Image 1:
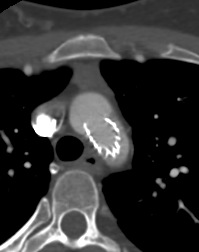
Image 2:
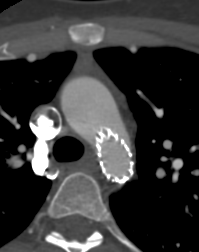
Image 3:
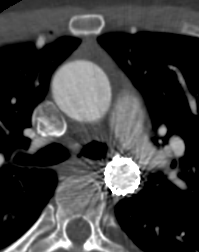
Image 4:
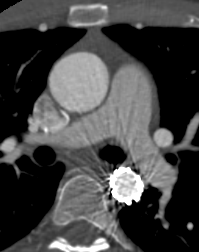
CT of the aorta, axial stack going downward.
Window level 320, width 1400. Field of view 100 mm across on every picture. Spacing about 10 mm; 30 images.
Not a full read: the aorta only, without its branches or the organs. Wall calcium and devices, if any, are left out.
Images 1 to 4: ascending aorta, aortic arch and descending thoracic aorta.
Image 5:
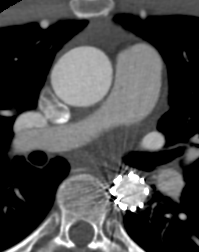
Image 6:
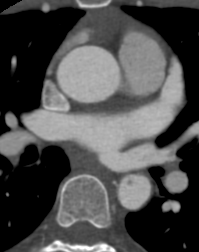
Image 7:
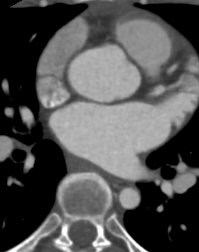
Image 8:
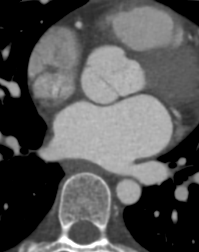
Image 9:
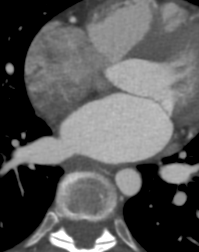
Images 5-9 pass through the ascending aorta and descending thoracic aorta.
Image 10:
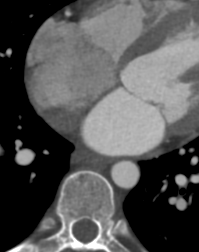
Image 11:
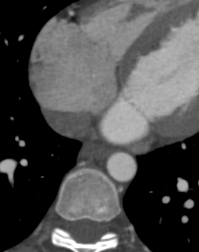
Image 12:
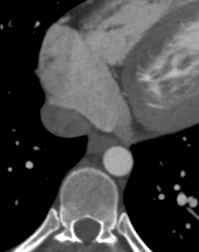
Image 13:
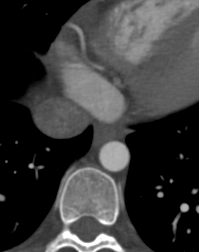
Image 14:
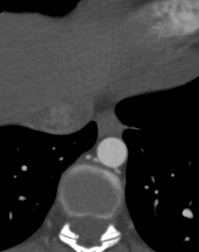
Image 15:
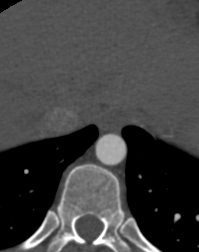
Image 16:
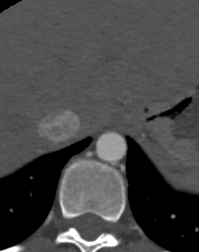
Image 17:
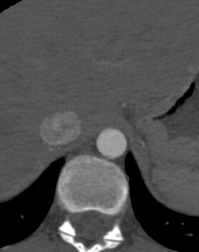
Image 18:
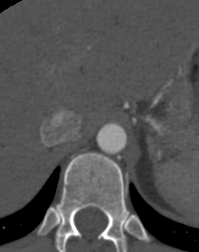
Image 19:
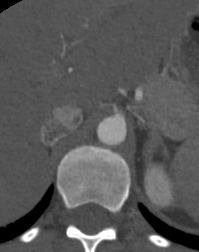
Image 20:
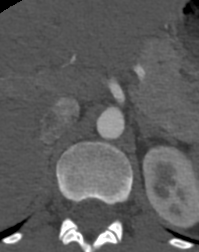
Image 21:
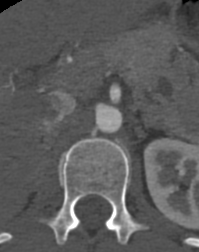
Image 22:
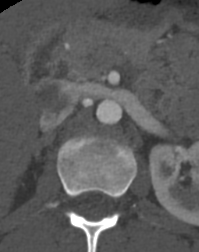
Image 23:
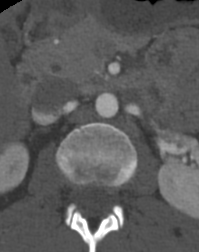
Images 20 to 23: abdominal aorta.
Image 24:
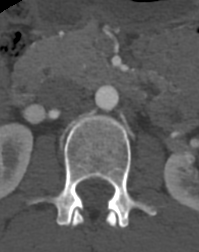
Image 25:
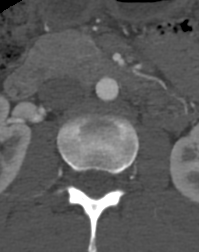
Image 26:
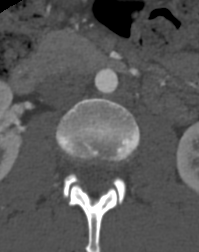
Images 24-26 pass through the abdominal aorta.
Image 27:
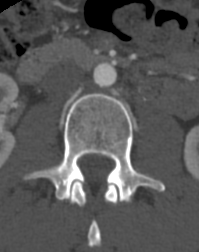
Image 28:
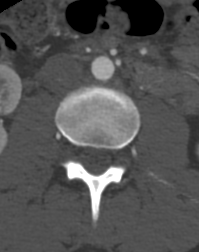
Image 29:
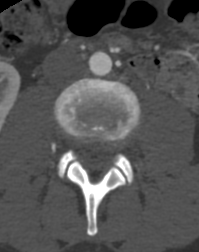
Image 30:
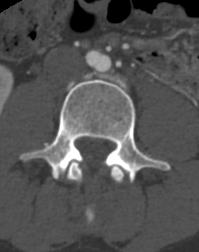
Images 27-30 pass through the abdominal aorta and aortic bifurcation.
Contrast-enhanced, arterial phase. Attenuation in the aorta is near 530 HU.